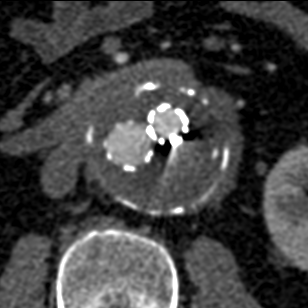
Axial CT angiography image of the abdomen.
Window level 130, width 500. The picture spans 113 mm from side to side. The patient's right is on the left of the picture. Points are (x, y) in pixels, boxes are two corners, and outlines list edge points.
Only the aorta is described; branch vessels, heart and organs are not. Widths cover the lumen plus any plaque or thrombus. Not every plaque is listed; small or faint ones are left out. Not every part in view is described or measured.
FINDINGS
Abdominal aorta outline (143, 80) (172, 88) (192, 86) (227, 130) (229, 157) (223, 178) (204, 202) (179, 214) (126, 205) (100, 172) (87, 142) (100, 106): aneurysmal dilatation, about 50 mm across. Patent lumen: outline (133, 124) (145, 126) (150, 143) (141, 155) (141, 163) (119, 163) (106, 141) (117, 126), on the right side; outline (167, 109) (171, 109) (179, 119) (179, 129) (173, 129) (163, 138) (155, 132) (152, 124) (158, 118) (157, 114), on the anterior side. Non-calcified plaque or thrombus: (164, 184), about 30 HU. Wall calcification: (89, 137), along the right wall; (149, 86), on the anterior side; (178, 210), on the posterior side; (191, 92), along the left anterior wall.
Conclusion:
Aneurysm of the abdominal aorta. Calcified plaque and non-calcified plaque or thrombus.